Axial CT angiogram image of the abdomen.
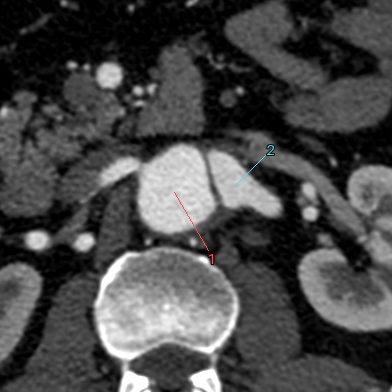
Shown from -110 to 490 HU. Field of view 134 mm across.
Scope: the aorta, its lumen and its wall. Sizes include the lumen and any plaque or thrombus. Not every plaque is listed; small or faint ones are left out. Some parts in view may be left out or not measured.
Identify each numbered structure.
1. False lumen of the abdominal aorta.
2. True lumen of the abdominal aorta.
Dissection of the abdominal aorta.